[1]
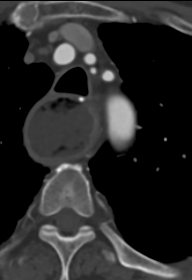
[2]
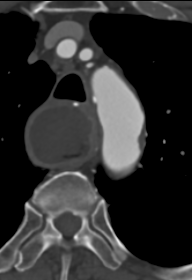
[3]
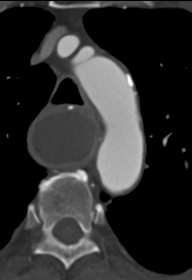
CT angiography of the aorta, axial stack going downward.
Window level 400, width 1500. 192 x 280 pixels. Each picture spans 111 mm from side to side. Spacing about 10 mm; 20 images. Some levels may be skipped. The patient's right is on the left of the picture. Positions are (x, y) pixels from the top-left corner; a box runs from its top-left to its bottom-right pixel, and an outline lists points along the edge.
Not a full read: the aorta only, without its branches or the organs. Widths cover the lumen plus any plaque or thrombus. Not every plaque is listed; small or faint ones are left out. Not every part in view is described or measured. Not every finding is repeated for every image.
Image 2. Aortic arch outline (103, 67) (109, 67) (122, 79) (137, 99) (144, 115) (142, 127) (145, 132) (145, 139) (133, 166) (125, 171) (113, 171) (110, 169) (104, 163) (100, 152) (103, 131) (97, 111) (91, 103) (93, 91) (91, 89) (90, 72) (93, 69): no aneurysm, dissection or stenosis, seen along its length, about 25 mm in width. Non-calcified plaque or thrombus: (142, 137). Wall calcification: (95, 99).
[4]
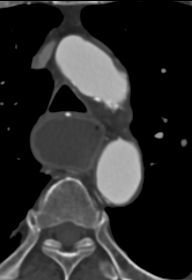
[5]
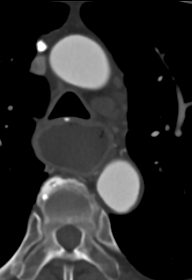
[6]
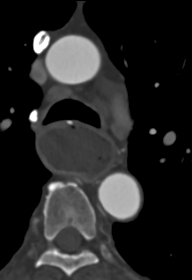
Image 6. Ascending aorta outline (68, 35) (87, 38) (95, 45) (100, 55) (99, 68) (86, 81) (78, 83) (60, 82) (46, 68) (45, 57) (49, 48) (59, 38): single lumen, without aneurysm or stenosis, 32 x 28 mm. Descending aorta outline (116, 172) (130, 176) (136, 182) (139, 190) (139, 207) (132, 216) (125, 219) (118, 219) (111, 215) (98, 199) (98, 188) (101, 182) (107, 176): not aneurysmal, dissected or narrowed, 28 x 24 mm.
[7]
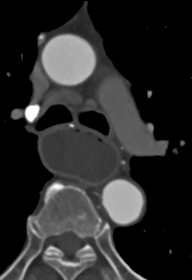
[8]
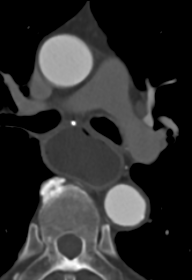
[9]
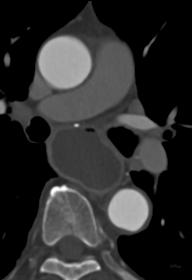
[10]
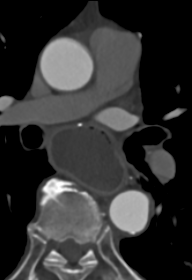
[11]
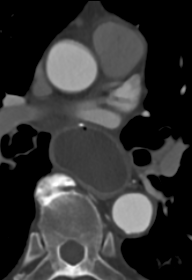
Image 11. Proximal ascending aorta outline (62, 40) (73, 40) (81, 44) (92, 54) (96, 62) (95, 78) (84, 89) (78, 91) (62, 90) (55, 86) (46, 74) (46, 59) (51, 47): single lumen, without aneurysm or stenosis, measuring 31 by 29 mm. Descending aorta outline (126, 193) (140, 193) (152, 205) (151, 219) (143, 231) (124, 234) (122, 229) (113, 221) (112, 206) (121, 195): not aneurysmal, dissected or narrowed, about 24 mm across.
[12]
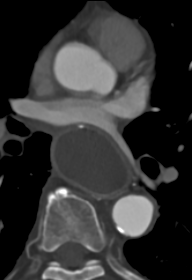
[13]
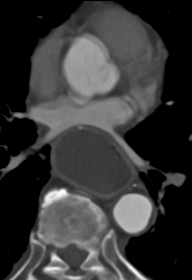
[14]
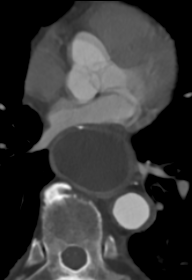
Image 13. Proximal ascending aorta outline (83, 35) (96, 37) (105, 46) (109, 58) (118, 70) (118, 80) (105, 93) (92, 96) (75, 94) (67, 82) (63, 70) (64, 59) (73, 39): no aneurysm, dissection or stenosis, diameter about 34 mm. Descending aorta outline (130, 193) (143, 195) (152, 205) (151, 215) (145, 227) (137, 232) (127, 232) (113, 217) (113, 207) (123, 195): no aneurysm, dissection or stenosis, about 23 mm across.
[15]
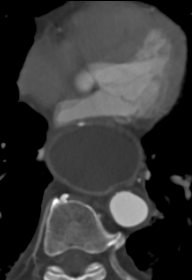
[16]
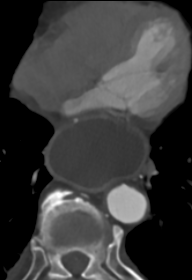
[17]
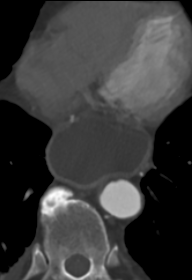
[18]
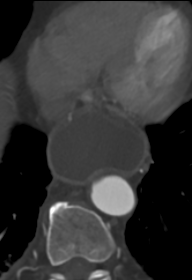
Image 17. Descending aorta outline (117, 180) (128, 181) (137, 189) (140, 195) (140, 208) (137, 213) (131, 216) (118, 217) (112, 215) (100, 203) (100, 194) (104, 187): no aneurysm, dissection or stenosis, diameter about 23 mm.
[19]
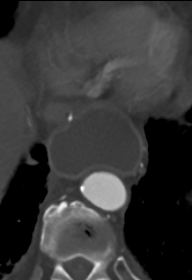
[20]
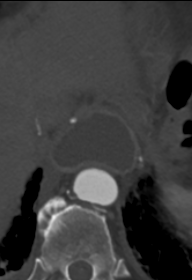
Image 20. Aorta outline (86, 169) (103, 170) (115, 181) (117, 195) (110, 204) (101, 205) (96, 202) (82, 200) (73, 191) (76, 176): not aneurysmal, dissected or narrowed, short axis about 20 mm (oblique cut).
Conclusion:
No dissection or stenosis on these images. Atherosclerosis, with calcified plaque and non-calcified plaque or thrombus.